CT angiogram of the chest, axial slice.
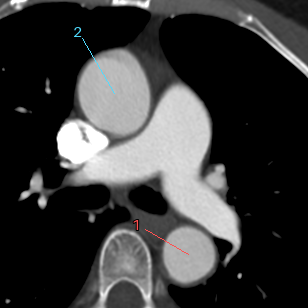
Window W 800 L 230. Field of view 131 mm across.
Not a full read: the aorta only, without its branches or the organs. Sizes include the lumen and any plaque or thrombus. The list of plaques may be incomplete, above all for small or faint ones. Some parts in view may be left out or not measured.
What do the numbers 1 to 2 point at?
1. Contrast-filled lumen of the descending thoracic aorta.
2. Contrast-filled lumen of the ascending aorta.
No aneurysm, dissection or stenosis here.